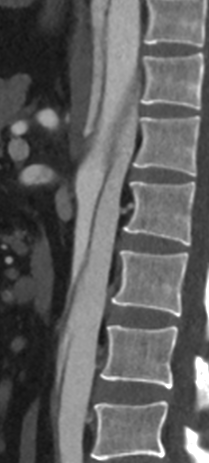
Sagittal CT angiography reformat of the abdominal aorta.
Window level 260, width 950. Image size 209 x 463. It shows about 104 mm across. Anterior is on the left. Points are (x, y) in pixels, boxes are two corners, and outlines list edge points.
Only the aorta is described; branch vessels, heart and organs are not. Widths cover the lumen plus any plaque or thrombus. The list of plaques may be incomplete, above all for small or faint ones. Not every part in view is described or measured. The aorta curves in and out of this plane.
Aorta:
Aorta from the descending thoracic part to the abdominal part outline (93, 0) (138, 0) (135, 135) (119, 191) (118, 217) (96, 334) (95, 366) (86, 415) (83, 424) (59, 424) (62, 388) (58, 387) (57, 380) (58, 359) (72, 310) (72, 297) (76, 293) (72, 288) (79, 215) (76, 180) (96, 135) (84, 132) (95, 77): dissection, with two lumens, greatest width here about 24 mm. True lumen: (123, 38), near 390 HU. False lumen: outline (132, 105) (136, 115) (134, 145) (119, 191) (118, 217) (96, 334) (95, 366) (86, 415) (82, 424) (60, 424) (68, 359) (64, 344) (70, 342) (64, 337) (77, 287) (88, 263) (100, 199) (115, 163) (117, 140); outline (93, 0) (107, 0) (103, 10) (103, 26) (99, 28) (102, 30) (99, 97) (91, 130) (86, 134) (84, 131) (87, 126) (92, 84) (95, 77) (96, 30) (93, 26).
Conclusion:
Dissection of the descending aorta and abdominal aorta.